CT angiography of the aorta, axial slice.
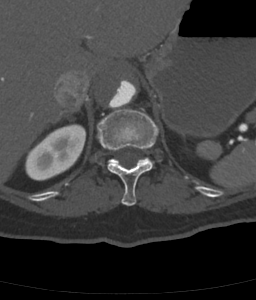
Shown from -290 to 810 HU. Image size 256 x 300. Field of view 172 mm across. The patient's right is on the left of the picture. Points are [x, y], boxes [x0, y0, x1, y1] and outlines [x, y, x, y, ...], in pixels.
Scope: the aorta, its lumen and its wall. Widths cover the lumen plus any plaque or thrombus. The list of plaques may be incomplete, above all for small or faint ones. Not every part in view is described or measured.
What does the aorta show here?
Aorta: [95, 69, 138, 107]
- finding: dissection
- size: 31 x 24 mm
- true lumen: [124, 93], on the left posterior side
- false lumen: [105, 91], on the right side, near 70 HU